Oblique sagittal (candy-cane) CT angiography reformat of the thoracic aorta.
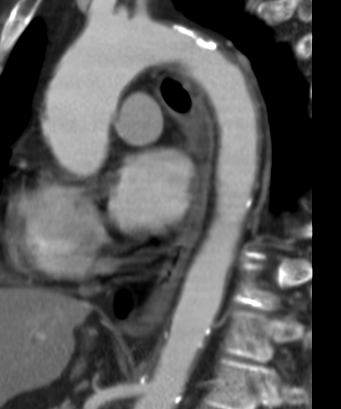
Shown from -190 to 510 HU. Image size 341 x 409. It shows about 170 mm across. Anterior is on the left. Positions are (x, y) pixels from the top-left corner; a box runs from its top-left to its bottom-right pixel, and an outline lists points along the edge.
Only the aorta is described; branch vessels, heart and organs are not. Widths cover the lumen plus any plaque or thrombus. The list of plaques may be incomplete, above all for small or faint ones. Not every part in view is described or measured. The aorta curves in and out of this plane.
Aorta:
Aorta from the ascending part to the diaphragm (43, 11)-(255, 408): single lumen, without aneurysm or stenosis, greatest width here about 33 mm. Wall calcification: (142, 380); (177, 399); (207, 331); (211, 45); (248, 203).
IMPRESSION
No aneurysm, dissection or stenosis here. Atherosclerosis, with calcified plaque.